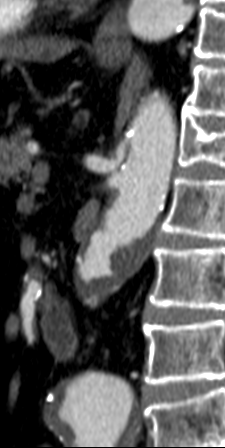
CT angiogram of the abdomen, sagittal view.
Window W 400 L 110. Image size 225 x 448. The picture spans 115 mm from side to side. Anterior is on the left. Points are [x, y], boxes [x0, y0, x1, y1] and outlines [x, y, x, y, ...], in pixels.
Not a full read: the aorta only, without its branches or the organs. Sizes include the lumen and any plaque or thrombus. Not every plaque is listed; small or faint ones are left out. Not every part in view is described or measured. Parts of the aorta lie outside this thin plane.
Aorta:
Descending thoracic aorta [128, 0, 198, 39]: no aneurysm, dissection or stenosis, cut off-center by this plane. Wall calcification: [179, 28].
Abdominal aorta [112, 94, 174, 206]: mildly dilated, up to about 28 mm wide on this picture.
Abdominal aorta outline [112, 185, 163, 207, 164, 211, 159, 212, 158, 228, 151, 234, 151, 238, 157, 240, 151, 242, 151, 252, 112, 292, 99, 299, 102, 301, 87, 302, 78, 294, 81, 291, 73, 282, 80, 265, 77, 262, 78, 250, 82, 234, 88, 233, 90, 223, 106, 206]: aneurysmal, greatest width here about 31 mm. Contrast-filled lumen: outline [120, 190, 157, 205, 159, 211, 153, 223, 142, 236, 133, 237, 128, 244, 117, 246, 110, 252, 109, 275, 99, 275, 97, 278, 86, 280, 79, 270, 80, 263, 86, 257, 94, 232, 102, 232, 105, 228, 107, 212, 118, 198], near 210 HU. Non-calcified plaque or thrombus: [82, 256]; outline [111, 188, 117, 188, 119, 194, 106, 212, 104, 228, 102, 231, 93, 232, 90, 244, 85, 249, 82, 246, 82, 235, 88, 233, 90, 223, 95, 221, 99, 212, 103, 211, 112, 194]; outline [155, 220, 158, 227, 151, 234, 150, 252, 139, 265, 125, 278, 115, 278, 118, 282, 115, 289, 98, 302, 85, 301, 74, 282, 76, 272, 79, 271, 86, 281, 110, 276, 111, 252, 128, 245, 133, 238, 142, 237].
Abdominal aorta [44, 369, 139, 446]: aneurysmal, cut off-center by this plane. Contrast-filled lumen: outline [86, 373, 115, 377, 127, 384, 129, 388, 132, 397, 131, 407, 126, 423, 112, 446, 78, 446, 76, 441, 78, 430, 74, 430, 70, 423, 60, 415, 67, 388], near 200 HU. Non-calcified plaque or thrombus: [54, 404]; [127, 436].
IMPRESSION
Mild dilatation of the abdominal aorta. Aneurysm of the abdominal aorta. Calcified plaque and non-calcified plaque or thrombus.